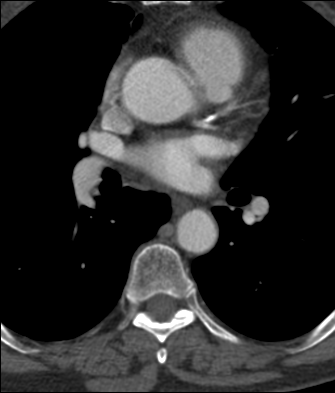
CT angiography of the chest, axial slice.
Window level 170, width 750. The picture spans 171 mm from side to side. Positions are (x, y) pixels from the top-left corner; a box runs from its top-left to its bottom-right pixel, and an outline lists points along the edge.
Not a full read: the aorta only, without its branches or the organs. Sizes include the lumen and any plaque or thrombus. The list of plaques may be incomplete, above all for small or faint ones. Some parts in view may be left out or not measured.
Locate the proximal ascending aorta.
Outline (149, 58) (168, 60) (189, 75) (190, 89) (194, 100) (192, 109) (173, 120) (153, 122) (142, 120) (124, 103) (122, 85) (127, 72) (140, 60).
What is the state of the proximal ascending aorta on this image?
Slightly wide (borderline), with no dissection or stenosis.
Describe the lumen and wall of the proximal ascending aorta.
Contrast-filled lumen: near 300 HU.
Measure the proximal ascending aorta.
Measuring 38 by 33 mm.
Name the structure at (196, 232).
Contrast-filled lumen of the descending aorta.
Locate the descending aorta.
Outline (194, 210) (204, 212) (214, 224) (215, 229) (213, 243) (201, 252) (189, 251) (178, 241) (179, 222) (188, 212).
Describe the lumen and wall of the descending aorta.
Contrast-filled lumen: near 290 HU.
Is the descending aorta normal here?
No aneurysm, dissection or stenosis.
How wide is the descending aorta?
About 21 mm across.